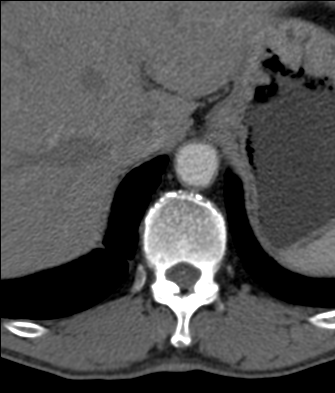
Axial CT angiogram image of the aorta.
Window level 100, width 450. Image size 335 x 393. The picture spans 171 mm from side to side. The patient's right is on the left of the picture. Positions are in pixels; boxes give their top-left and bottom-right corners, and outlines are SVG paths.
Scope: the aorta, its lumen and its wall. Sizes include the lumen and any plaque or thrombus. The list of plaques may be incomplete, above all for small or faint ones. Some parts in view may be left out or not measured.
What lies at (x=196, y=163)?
Lumen of the aorta.
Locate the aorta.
x1=177 y1=144 x2=216 y2=185.
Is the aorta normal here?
No aneurysm, dissection or stenosis.
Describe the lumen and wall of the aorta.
Lumen: about 160 HU.
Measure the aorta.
Measuring 22 by 20 mm.